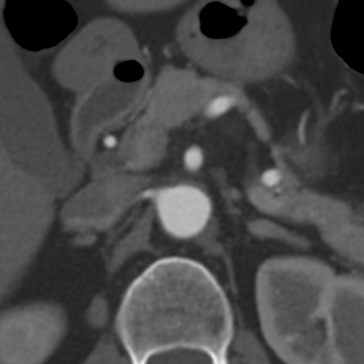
CT angiogram of the abdomen, axial slice.
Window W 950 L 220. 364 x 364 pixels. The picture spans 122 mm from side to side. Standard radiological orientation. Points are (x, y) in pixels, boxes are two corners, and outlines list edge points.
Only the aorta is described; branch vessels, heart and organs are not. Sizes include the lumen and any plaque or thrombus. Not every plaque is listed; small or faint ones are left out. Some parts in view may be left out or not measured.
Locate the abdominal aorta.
Outline (178, 185) (194, 187) (209, 200) (209, 215) (203, 227) (188, 236) (172, 234) (158, 212) (160, 193).
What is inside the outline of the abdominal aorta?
Patent lumen: about 420 HU.
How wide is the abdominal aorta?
Diameter about 18 mm.
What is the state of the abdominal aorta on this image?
Not aneurysmal, dissected or narrowed.